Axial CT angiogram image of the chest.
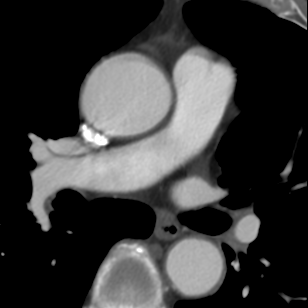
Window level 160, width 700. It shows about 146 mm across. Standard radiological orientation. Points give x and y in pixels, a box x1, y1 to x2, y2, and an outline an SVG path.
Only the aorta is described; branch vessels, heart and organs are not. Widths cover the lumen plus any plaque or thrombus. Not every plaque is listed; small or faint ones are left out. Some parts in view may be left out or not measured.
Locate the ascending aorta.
Outline M126 54H136L163 76L170 90V101L164 115L144 131L127 135H106L87 119L83 108V94L90 76L98 66L113 57Z.
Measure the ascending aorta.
Diameter about 40 mm.
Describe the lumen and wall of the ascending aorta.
Patent lumen: about 300 HU.
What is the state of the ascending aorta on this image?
Mildly dilated; no dissection or stenosis.
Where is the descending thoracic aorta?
Outline M186 239L209 242L221 258V272L218 279L206 291L199 294H185L175 289L167 271L169 253Z.
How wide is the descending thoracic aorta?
27 x 26 mm.
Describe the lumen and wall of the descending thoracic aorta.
Patent lumen: about 290 HU.
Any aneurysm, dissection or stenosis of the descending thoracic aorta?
Single lumen, without aneurysm or stenosis.